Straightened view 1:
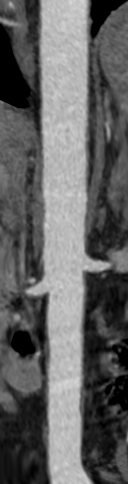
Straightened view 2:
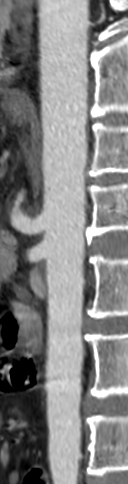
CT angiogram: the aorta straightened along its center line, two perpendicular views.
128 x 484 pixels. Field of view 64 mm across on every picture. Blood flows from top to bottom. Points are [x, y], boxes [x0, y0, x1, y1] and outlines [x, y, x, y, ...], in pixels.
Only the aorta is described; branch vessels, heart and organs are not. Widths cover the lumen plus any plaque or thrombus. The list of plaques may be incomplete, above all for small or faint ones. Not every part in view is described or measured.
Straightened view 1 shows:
[{"segment": "aorta from the descending thoracic part to the abdominal part", "location": "outline [41, 0, 87, 0, 83, 251, 96, 265, 86, 267, 81, 273, 78, 454, 81, 469, 88, 479, 81, 483, 52, 483, 49, 465, 50, 380, 46, 339, 49, 337, 50, 294, 39, 288, 46, 274, 43, 256, 46, 241]", "finding": "single lumen, without aneurysm or stenosis", "size": "greatest width here about 23 mm"}]
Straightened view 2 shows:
[{"segment": "aorta from the descending thoracic part to the abdominal part", "location": "outline [39, 0, 87, 2, 79, 329, 82, 351, 76, 483, 55, 483, 49, 456, 46, 389, 49, 285, 47, 261, 39, 253, 45, 231, 36, 230, 34, 222, 44, 209, 46, 192]", "finding": "single lumen, without aneurysm or stenosis", "size": "up to about 23 mm wide on this picture"}]
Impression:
No aneurysm, dissection or stenosis here.